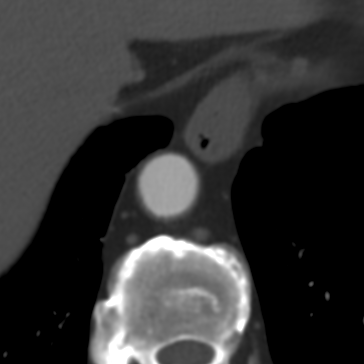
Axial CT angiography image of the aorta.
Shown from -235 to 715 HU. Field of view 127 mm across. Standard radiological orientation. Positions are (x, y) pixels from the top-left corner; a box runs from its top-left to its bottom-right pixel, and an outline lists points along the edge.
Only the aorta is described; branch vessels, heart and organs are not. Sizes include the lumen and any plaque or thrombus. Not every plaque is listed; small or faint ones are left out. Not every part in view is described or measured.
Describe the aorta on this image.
Aorta (138, 154)-(198, 217): no aneurysm, dissection or stenosis, measuring 23 by 21 mm. Contrast-filled lumen: near 370 HU.